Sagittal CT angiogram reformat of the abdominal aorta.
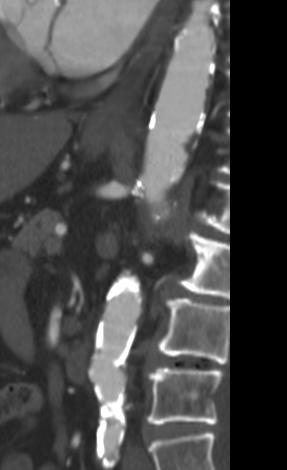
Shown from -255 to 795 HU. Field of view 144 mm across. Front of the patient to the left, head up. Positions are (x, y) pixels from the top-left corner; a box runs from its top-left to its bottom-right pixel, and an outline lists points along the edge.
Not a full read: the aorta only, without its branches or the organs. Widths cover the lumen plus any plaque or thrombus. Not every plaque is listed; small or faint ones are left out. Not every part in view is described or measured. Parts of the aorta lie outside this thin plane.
FINDINGS
Aorta from the descending thoracic part to the abdominal part (129, 0)-(220, 243): wall thickened by plaque or thrombus, with at most mild narrowing of the lumen, cut off-center by this plane. Lumen: (179, 98), about 420 HU. Non-calcified wall material: (163, 226); (189, 147); (206, 102). Calcified plaque: (139, 184); (152, 123); (177, 42); (200, 123); (212, 67); (214, 9).
Abdominal aorta (89, 274)-(144, 435): stenosis, up to about 19 mm wide on this picture. Lumen: outline (124, 294) (136, 300) (131, 305) (140, 313) (119, 353) (106, 362) (112, 369) (120, 369) (125, 376) (116, 395) (108, 398) (101, 382) (91, 380) (95, 373) (91, 362) (104, 361) (107, 356) (103, 339) (106, 305), near 420 HU. Non-calcified wall material: (139, 320), about 60 HU. Calcified plaque: (99, 337); (104, 412); (116, 289); (122, 359).
Conclusion:
Wall thickening (plaque or thrombus) of the descending aorta and abdominal aorta. Stenosis of the abdominal aorta. Calcified plaque.